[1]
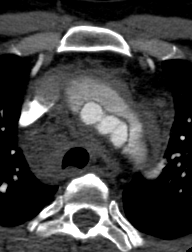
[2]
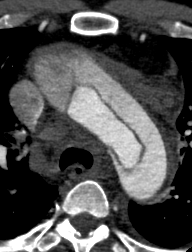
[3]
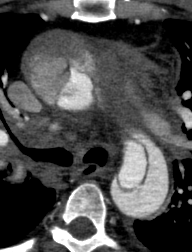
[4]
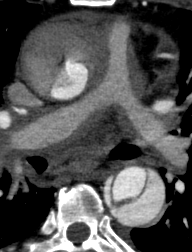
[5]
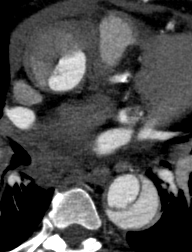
Axial CT series of the aorta from top to bottom.
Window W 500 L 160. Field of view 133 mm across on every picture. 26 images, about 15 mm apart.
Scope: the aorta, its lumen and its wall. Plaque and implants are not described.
Images 1-5 pass through the ascending aorta, aortic arch and descending thoracic aorta.
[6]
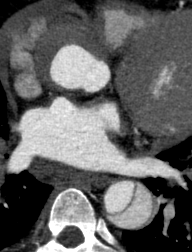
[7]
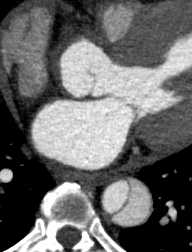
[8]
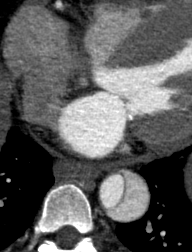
Images 6-8 pass through the proximal ascending aorta and descending thoracic aorta.
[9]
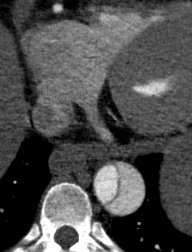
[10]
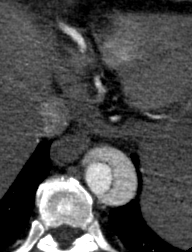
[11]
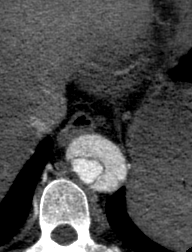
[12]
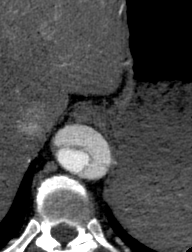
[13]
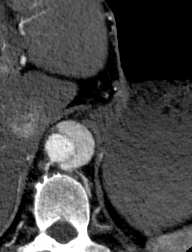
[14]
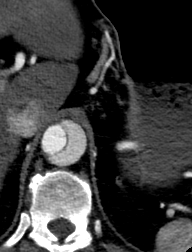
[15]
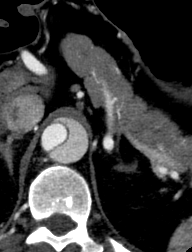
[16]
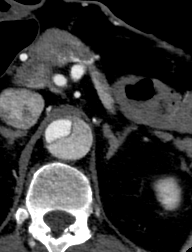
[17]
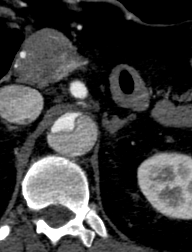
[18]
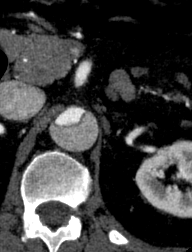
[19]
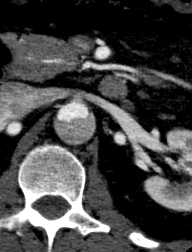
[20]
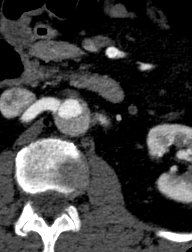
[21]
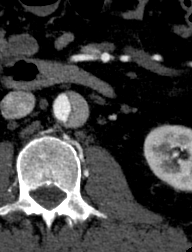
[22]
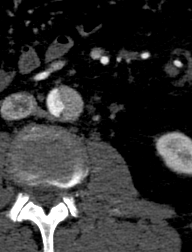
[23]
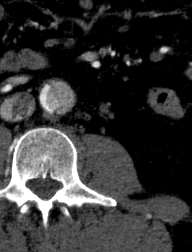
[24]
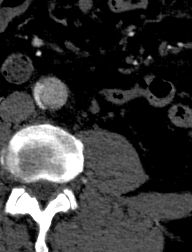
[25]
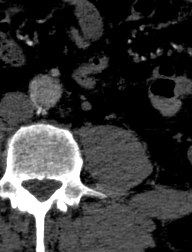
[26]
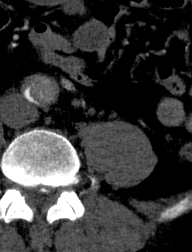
Images 22-26 pass through the abdominal aorta and aortic bifurcation.
Impression:
Arterial phase. Taken as a whole, the scan shows an untreated aortic dissection.